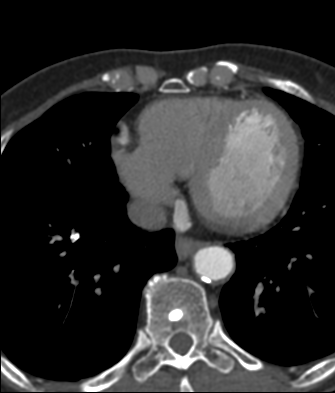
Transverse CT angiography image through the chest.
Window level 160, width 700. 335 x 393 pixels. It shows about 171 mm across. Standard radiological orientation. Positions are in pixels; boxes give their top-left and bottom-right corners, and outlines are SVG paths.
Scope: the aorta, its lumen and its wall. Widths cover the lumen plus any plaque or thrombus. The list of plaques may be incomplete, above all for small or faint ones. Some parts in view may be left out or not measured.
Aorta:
Descending thoracic aorta outline M209 246L226 249L232 255V269L223 278L202 281L197 277L194 268V255L199 249Z: single lumen, without aneurysm or stenosis, 21 x 18 mm. Patent lumen: about 370 HU. Calcified plaque: (x=205, y=279), along the right posterior wall.
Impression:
No aneurysm, dissection or stenosis here. Atherosclerosis, with calcified plaque.